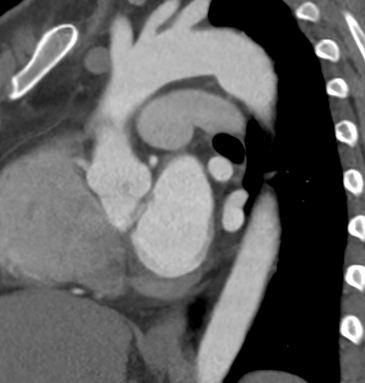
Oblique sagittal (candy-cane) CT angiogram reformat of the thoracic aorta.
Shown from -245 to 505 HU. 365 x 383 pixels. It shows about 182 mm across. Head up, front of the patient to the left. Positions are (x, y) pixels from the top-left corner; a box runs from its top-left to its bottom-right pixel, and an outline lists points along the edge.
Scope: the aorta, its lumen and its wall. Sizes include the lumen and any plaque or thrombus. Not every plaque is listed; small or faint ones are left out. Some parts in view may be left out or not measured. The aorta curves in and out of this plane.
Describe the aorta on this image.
[{"segment": "aorta from the ascending part to the descending thoracic part", "location": "outline (178, 17) (190, 21) (191, 31) (232, 33) (261, 51) (272, 76) (269, 110) (261, 114) (211, 72) (171, 79) (135, 105) (123, 123) (141, 173) (88, 174) (108, 126) (100, 105) (113, 78) (113, 43) (137, 42) (148, 21) (157, 23) (154, 33) (163, 33)", "finding": "not aneurysmal, dissected or narrowed", "size": "cut off-center by this plane"},
{"segment": "aorta from the descending thoracic part to the diaphragm", "location": "outline (264, 203) (267, 211) (269, 208) (269, 215) (272, 217) (274, 238) (272, 239) (272, 257) (266, 266) (258, 298) (228, 369) (218, 382) (199, 382) (199, 352) (202, 343) (238, 261) (238, 256) (242, 252) (245, 238) (253, 226) (256, 213) (264, 208)", "finding": "normal", "size": "only partly in this plane"}]